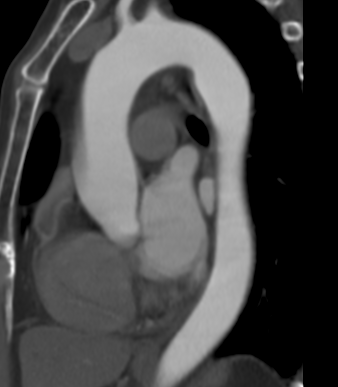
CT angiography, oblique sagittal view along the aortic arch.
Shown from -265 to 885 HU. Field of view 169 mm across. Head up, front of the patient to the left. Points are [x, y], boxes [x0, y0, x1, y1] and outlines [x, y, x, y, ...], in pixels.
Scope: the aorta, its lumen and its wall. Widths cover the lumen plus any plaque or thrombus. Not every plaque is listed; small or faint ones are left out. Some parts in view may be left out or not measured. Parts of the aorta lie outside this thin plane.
Findings:
Aorta from the ascending part to the diaphragm outline [152, 10, 210, 35, 235, 62, 248, 90, 241, 171, 251, 249, 247, 286, 228, 329, 169, 386, 158, 386, 160, 362, 203, 295, 217, 240, 217, 131, 190, 66, 161, 66, 132, 95, 125, 132, 135, 174, 133, 211, 92, 211, 81, 193, 90, 67, 123, 25, 142, 22]: unremarkable, greatest width here about 26 mm.
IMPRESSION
Normal aorta here.